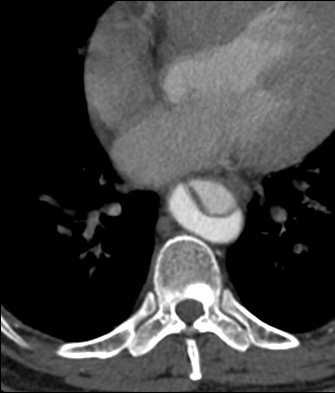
Axial CT angiogram image of the chest.
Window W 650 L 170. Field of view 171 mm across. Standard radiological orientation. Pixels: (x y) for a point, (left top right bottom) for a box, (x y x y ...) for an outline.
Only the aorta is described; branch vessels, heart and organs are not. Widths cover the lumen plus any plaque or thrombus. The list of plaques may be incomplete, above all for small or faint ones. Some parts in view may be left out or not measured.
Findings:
Descending aorta (168 174 241 243): dissected, with a true and a false lumen, short axis about 33 mm (oblique cut). True lumen: outline (193 178 219 182 232 194 237 209 228 216 208 214 198 194 191 186 186 186 187 182), on the left anterior side. False lumen: outline (179 183 185 184 199 209 207 215 223 219 239 210 241 224 237 235 225 243 213 243 195 235 179 224 168 210 170 192), on the right posterior side, about 380 HU. Non-calcified wall material: (195 196), on the right anterior side; outline (205 174 215 174 226 179 237 191 240 204 237 205 233 194 219 181 207 180 203 177), along the left anterior wall.
Conclusion:
Dissection of the descending aorta.